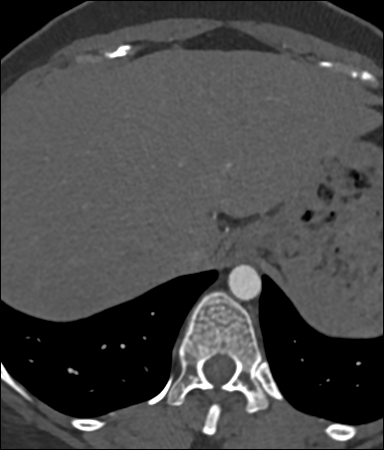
Axial CT angiogram image of the aorta.
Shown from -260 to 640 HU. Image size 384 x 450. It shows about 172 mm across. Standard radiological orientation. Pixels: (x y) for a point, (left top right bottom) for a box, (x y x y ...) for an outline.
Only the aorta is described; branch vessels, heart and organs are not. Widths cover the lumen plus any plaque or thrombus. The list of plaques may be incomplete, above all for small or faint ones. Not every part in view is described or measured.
FINDINGS
Aorta (230 267 258 297): single lumen, without aneurysm or stenosis, about 14 mm across.
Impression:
No aneurysm, dissection or stenosis here.